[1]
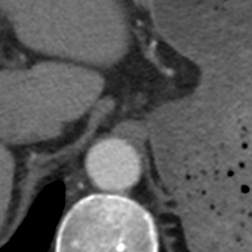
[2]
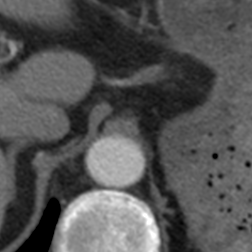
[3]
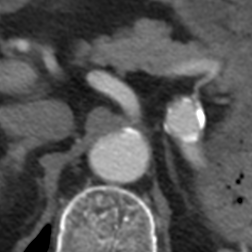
CT angiography of the aorta, axial stack going downward.
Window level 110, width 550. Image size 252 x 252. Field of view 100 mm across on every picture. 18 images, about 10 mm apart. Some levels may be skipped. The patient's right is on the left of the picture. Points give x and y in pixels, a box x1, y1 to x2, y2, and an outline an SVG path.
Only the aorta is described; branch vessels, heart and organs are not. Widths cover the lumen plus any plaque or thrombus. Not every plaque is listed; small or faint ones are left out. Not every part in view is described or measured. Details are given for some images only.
Image 2. Aorta x1=89 y1=139 x2=142 y2=185: single lumen, without aneurysm or stenosis, measuring 22 by 19 mm.
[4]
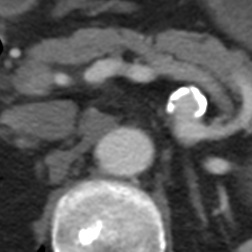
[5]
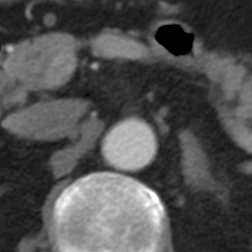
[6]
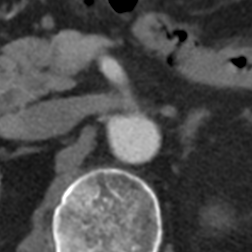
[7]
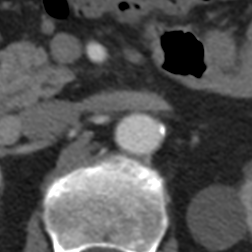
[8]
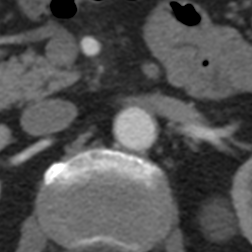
Image 6. Abdominal aorta x1=111 y1=118 x2=157 y2=160: not aneurysmal, dissected or narrowed, about 18 mm across.
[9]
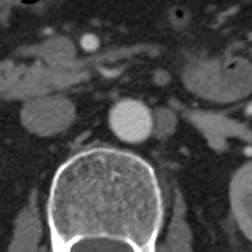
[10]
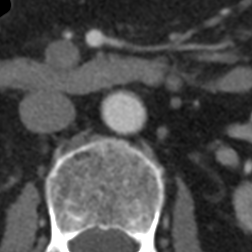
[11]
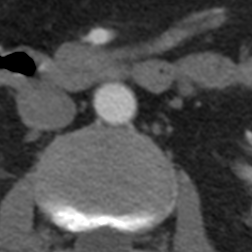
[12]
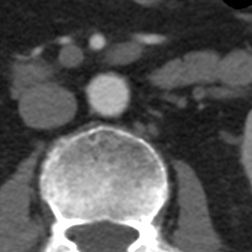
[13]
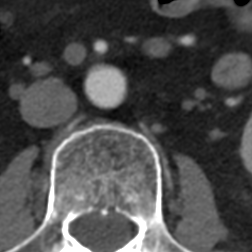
Image 13. Abdominal aorta x1=87 y1=69 x2=123 y2=106: not aneurysmal, dissected or narrowed, 15 x 14 mm.
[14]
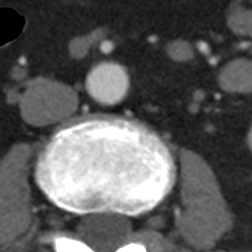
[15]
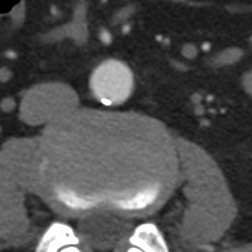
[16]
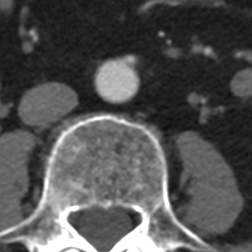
Image 16. Abdominal aorta x1=97 y1=63 x2=135 y2=99: not aneurysmal, dissected or narrowed, 16 x 15 mm.
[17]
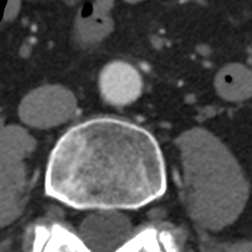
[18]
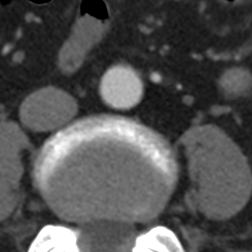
Image 18. Abdominal aorta x1=102 y1=68 x2=140 y2=106: not aneurysmal, dissected or narrowed, diameter about 15 mm.
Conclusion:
No aneurysm, dissection or stenosis on these images. Atherosclerosis, with calcified plaque.